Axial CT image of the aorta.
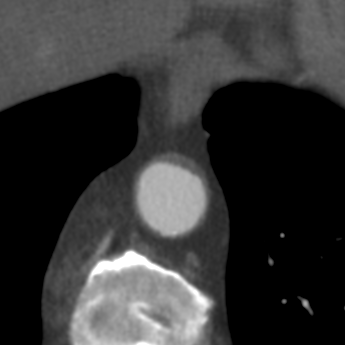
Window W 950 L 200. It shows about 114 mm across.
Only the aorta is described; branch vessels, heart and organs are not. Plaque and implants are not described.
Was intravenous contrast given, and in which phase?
Contrast-enhanced, arterial phase. Attenuation in the aorta is near 380 HU.
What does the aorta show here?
No aneurysm or dissection.